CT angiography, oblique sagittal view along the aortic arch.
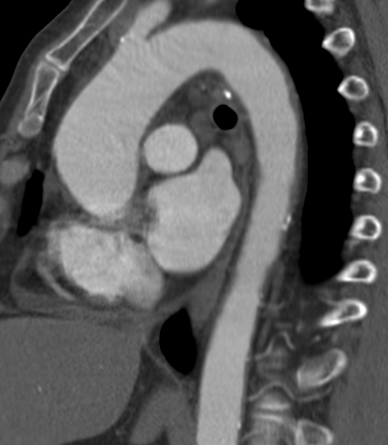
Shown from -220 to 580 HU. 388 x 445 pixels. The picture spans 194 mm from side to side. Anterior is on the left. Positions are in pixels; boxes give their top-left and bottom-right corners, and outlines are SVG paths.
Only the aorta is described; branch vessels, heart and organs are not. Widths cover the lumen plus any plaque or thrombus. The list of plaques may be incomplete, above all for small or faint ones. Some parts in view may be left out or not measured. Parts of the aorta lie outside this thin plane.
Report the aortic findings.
Aorta from the ascending part to the descending thoracic part x1=55 y1=21 x2=304 y2=444: wider than usual in the ascending part, up to about 40 mm wide on this picture. Non-calcified wall material: (x=258, y=175); (x=293, y=101); (x=294, y=192). Wall calcification: (x=122, y=39).